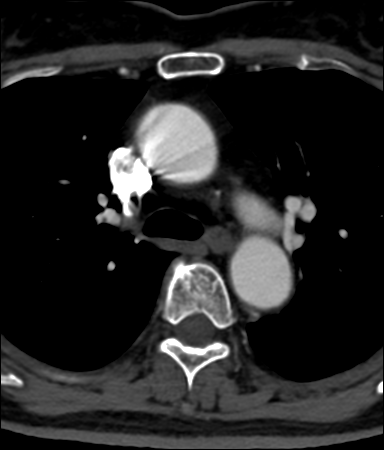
Axial CT angiography image of the chest.
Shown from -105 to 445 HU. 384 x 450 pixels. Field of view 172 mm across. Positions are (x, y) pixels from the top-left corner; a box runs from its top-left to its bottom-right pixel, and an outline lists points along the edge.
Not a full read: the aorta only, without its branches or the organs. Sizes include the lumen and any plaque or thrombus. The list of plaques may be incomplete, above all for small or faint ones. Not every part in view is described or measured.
Aorta:
Ascending aorta outline (159, 104) (188, 108) (196, 113) (209, 129) (215, 147) (215, 158) (212, 170) (205, 177) (185, 182) (170, 182) (154, 174) (144, 164) (141, 153) (135, 147) (135, 129) (147, 110): not aneurysmal, dissected or narrowed, about 32 mm wide, cut at a slant. Contrast-filled lumen: about 310 HU.
Descending aorta outline (252, 237) (272, 243) (282, 252) (287, 263) (287, 294) (275, 305) (261, 306) (243, 299) (234, 284) (233, 259) (242, 244): single lumen, without aneurysm or stenosis, short axis about 25 mm (oblique cut).
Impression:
No aneurysm, dissection or stenosis here.